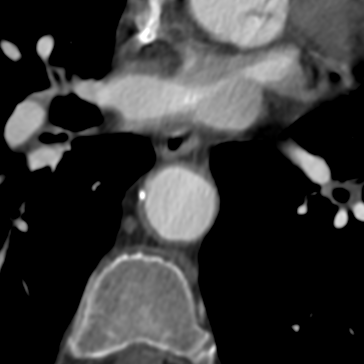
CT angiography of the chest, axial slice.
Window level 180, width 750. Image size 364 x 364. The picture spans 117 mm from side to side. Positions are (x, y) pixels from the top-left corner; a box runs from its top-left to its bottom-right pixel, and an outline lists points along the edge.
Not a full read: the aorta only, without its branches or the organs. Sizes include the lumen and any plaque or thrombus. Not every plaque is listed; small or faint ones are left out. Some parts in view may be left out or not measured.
FINDINGS
Descending aorta outline (168, 164) (200, 168) (215, 189) (217, 206) (211, 225) (191, 242) (167, 242) (145, 224) (139, 191) (154, 172): not aneurysmal, dissected or narrowed, 26 x 25 mm. Wall calcification: (142, 195), along the right wall.
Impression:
No aneurysm, dissection or stenosis here. Atherosclerosis, with calcified plaque.